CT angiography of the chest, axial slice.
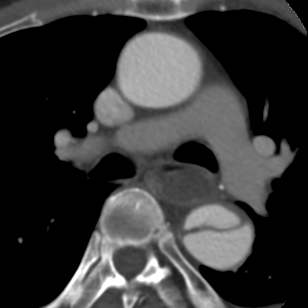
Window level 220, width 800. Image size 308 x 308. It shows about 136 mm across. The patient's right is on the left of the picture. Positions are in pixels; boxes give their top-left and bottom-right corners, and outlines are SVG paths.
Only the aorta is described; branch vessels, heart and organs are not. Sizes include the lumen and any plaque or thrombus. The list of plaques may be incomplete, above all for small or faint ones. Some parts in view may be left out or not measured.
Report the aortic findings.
Ascending aorta x1=118 y1=34 x2=199 y2=107: borderline in width, below aneurysm size; no dissection or stenosis, diameter about 35 mm.
Descending aorta x1=185 y1=201 x2=251 y2=268: dissected, with a true and a false lumen, about 30 mm across. True lumen: outline M205 205H220L233 213L239 219V223L227 228H218L210 224L186 228L188 216Z, on the anterior side. False lumen: outline M244 225L251 228V242L245 254L229 267L217 268L208 265L186 248L185 237L188 234L200 231L221 233Z, on the posterior side, near 330 HU. Non-calcified wall material: (x=234, y=209), on the left anterior side, near 80 HU.
The ascending aorta is spared here and on the rest of the scan: Stanford type B.